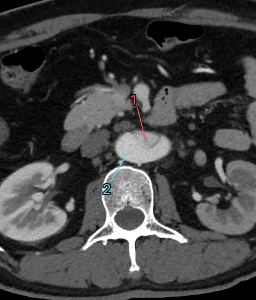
Transverse CT angiography image through the abdomen.
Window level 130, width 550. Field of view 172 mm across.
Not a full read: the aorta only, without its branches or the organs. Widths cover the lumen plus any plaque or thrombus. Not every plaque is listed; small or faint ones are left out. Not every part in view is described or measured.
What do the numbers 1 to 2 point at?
1. True lumen of the abdominal aorta.
2. False lumen of the abdominal aorta.
Dissection of the abdominal aorta.